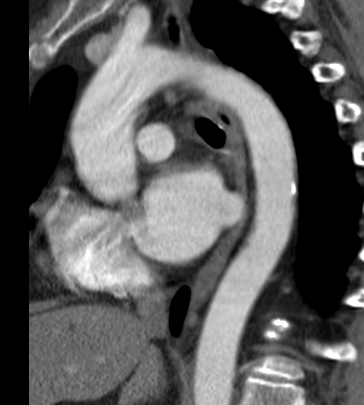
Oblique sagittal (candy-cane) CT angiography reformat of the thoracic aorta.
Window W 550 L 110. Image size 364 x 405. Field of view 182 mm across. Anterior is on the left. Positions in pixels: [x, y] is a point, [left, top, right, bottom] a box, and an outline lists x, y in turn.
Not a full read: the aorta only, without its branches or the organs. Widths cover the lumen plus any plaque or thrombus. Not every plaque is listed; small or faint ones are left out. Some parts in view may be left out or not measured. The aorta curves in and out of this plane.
FINDINGS
Aorta from the ascending part to the diaphragm outline [135, 38, 258, 84, 289, 133, 293, 218, 281, 258, 239, 337, 228, 404, 195, 403, 193, 359, 213, 294, 255, 218, 257, 177, 236, 112, 194, 76, 175, 78, 137, 104, 131, 193, 98, 196, 78, 168, 72, 131, 84, 94, 113, 44]: no aneurysm, dissection or stenosis, up to about 30 mm wide on this picture. Non-calcified plaque or thrombus: [245, 242]; [253, 226]. Calcified plaque: [293, 189].
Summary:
No aneurysm, dissection or stenosis here. Atherosclerosis, with calcified plaque and non-calcified plaque or thrombus.